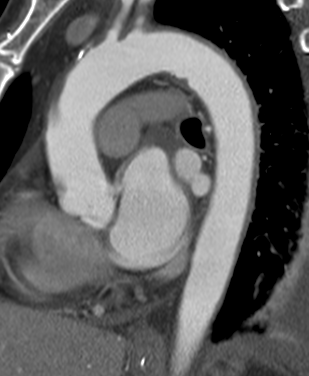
Oblique sagittal (candy-cane) CT angiogram reformat of the thoracic aorta.
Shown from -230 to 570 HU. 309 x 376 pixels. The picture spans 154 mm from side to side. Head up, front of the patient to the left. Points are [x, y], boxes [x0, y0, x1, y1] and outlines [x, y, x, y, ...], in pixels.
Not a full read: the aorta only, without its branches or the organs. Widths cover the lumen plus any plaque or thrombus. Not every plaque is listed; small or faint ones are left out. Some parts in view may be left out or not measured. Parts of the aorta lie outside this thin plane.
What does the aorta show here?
Aorta from the ascending part to the descending thoracic part: [46, 28, 253, 369]
- finding: no aneurysm, dissection or stenosis
- size: up to about 26 mm wide on this picture
- wall calcification: [80, 55]